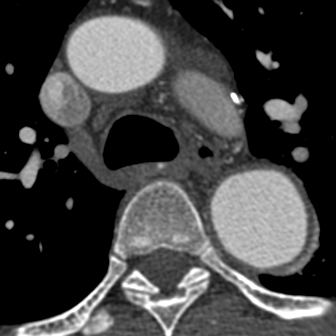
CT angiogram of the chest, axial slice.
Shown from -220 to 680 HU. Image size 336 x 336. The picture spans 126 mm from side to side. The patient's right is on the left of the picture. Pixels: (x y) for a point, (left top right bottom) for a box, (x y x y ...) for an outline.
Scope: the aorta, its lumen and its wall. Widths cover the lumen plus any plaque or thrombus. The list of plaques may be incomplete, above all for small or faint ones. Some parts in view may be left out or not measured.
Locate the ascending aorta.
(67 17 162 91).
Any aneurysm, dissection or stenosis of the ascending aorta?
No aneurysm, dissection or stenosis.
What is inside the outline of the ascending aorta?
Patent lumen: about 440 HU.
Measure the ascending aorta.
About 28 mm wide, cut at a slant.
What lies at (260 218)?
Patent lumen of the descending aorta.
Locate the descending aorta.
(212 171 306 266).
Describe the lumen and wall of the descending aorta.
Patent lumen: about 420 HU.
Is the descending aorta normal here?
Aneurysm.
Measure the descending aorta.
Measuring 38 by 34 mm.